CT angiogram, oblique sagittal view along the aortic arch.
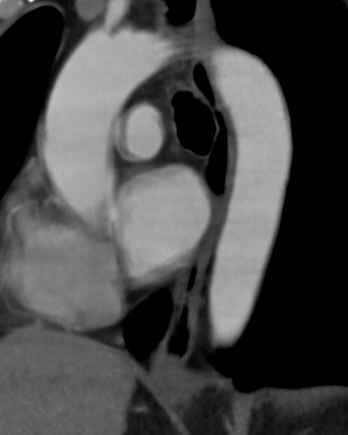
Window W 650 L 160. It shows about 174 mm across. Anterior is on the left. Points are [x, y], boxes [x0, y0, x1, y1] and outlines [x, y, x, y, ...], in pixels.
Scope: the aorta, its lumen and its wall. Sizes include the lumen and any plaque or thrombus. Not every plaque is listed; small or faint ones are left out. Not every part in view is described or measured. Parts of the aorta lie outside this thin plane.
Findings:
Aorta from the ascending part to the arch outline [102, 13, 124, 15, 126, 25, 146, 27, 157, 31, 160, 37, 172, 37, 175, 52, 172, 62, 136, 85, 118, 112, 115, 139, 108, 149, 115, 197, 58, 198, 41, 151, 46, 110, 72, 47]: slightly wide in the ascending part (borderline), with no dissection or stenosis, greatest width here about 36 mm. Non-calcified wall material: outline [102, 13, 105, 14, 102, 26, 88, 32, 87, 29, 92, 23, 97, 22]; [116, 29]; [169, 59].
Aorta from the arch to the descending thoracic part outline [214, 43, 236, 46, 261, 59, 278, 88, 289, 133, 289, 158, 280, 206, 250, 310, 235, 338, 222, 344, 213, 331, 210, 287, 234, 186, 237, 135, 220, 91, 211, 87, 214, 81, 209, 78, 207, 67, 199, 62, 208, 54, 208, 46]: no dissection or stenosis seen; the true width is hard to judge on this cut, only partly in this plane. Non-calcified wall material: outline [214, 43, 219, 45, 222, 43, 224, 47, 210, 54, 214, 75, 212, 79, 209, 77, 207, 67, 203, 66, 200, 61, 208, 54, 208, 46], near 70 HU.
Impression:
Borderline calibre of the ascending aorta. Atherosclerosis, with non-calcified plaque or thrombus.